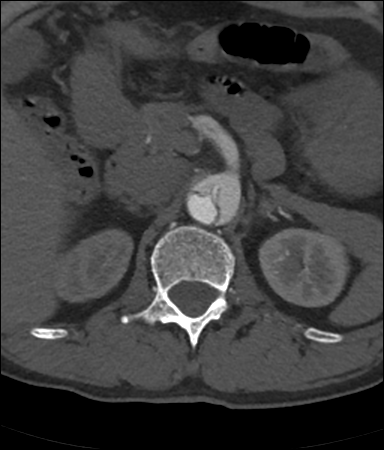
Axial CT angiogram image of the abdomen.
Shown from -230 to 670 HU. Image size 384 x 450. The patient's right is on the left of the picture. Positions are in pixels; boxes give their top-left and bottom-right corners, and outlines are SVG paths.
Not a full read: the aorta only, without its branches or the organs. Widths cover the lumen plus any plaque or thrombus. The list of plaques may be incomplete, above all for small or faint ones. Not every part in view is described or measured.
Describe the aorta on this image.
Abdominal aorta: x1=186 y1=170 x2=239 y2=225
- finding: dissection
- true lumen: outline M189 192L199 194L210 204L215 213L214 222L206 224L198 221L189 213L186 200Z, on the right posterior side
- false lumen: outline M231 170L237 174L239 182V203L236 213L230 220L219 224L221 208L216 203L212 206L192 188L209 174L213 176Z, along the left anterior wall, near 290 HU